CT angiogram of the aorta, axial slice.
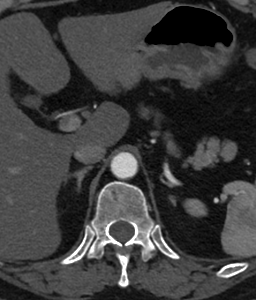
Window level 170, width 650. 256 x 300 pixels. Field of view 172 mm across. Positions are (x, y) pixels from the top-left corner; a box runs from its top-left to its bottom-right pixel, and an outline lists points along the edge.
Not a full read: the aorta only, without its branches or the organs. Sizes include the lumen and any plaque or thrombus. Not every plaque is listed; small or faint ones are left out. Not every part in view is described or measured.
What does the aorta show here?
Aorta: (111, 152)-(137, 177)
- finding: single lumen, without aneurysm or stenosis
- size: about 18 mm across
- lumen: near 350 HU